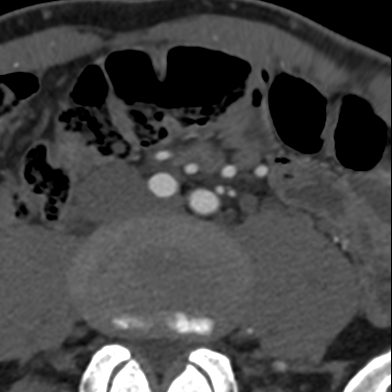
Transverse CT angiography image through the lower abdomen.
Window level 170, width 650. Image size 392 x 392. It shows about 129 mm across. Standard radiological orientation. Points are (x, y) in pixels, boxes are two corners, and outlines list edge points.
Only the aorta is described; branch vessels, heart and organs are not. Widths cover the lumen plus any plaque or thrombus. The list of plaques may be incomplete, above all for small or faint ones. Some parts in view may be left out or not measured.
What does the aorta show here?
Right iliac artery (151, 174)-(175, 195): single lumen, without aneurysm or stenosis, short axis about 7 mm (oblique cut).
Left iliac artery (192, 190)-(215, 212): not aneurysmal, dissected or narrowed, measuring 8 by 8 mm.